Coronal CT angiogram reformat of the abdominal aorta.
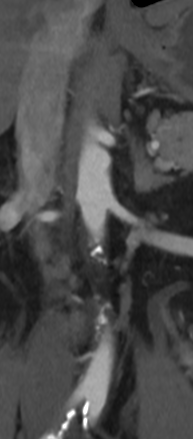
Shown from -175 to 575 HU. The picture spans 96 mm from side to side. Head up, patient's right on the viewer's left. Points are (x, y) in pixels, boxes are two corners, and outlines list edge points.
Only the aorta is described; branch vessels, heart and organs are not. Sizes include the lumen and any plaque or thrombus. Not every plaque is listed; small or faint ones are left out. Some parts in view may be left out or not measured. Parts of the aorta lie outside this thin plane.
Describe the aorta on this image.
Abdominal aorta (77, 126)-(112, 238): not aneurysmal, dissected or narrowed, greatest width here about 18 mm.
Abdominal aorta outline (104, 337) (109, 337) (111, 344) (108, 385) (107, 390) (95, 390) (90, 385) (82, 383) (80, 377) (85, 376) (93, 358) (92, 354) (98, 349): single lumen, without aneurysm or stenosis, only partly in this plane.